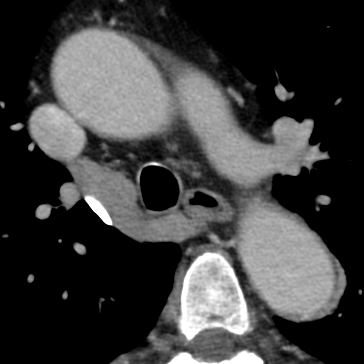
Axial CT image of the chest.
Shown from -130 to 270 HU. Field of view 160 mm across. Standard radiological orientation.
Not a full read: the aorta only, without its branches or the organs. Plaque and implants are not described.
Aortic parts shown: ascending aorta and descending thoracic aorta.
Conclusion:
Venous phase. Attenuation in the aorta is near 130 HU. No significant aortic disease.